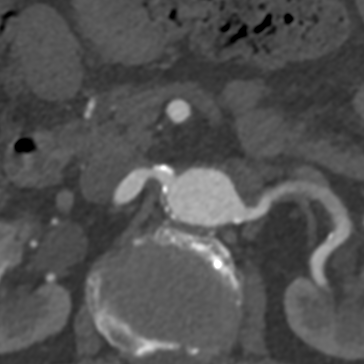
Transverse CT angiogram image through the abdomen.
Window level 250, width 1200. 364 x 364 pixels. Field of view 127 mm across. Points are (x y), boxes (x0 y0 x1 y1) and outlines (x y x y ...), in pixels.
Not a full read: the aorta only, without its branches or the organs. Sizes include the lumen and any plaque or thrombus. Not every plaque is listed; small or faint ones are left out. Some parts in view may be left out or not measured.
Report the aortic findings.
Abdominal aorta outline (191 168 212 168 231 181 237 193 237 217 233 221 214 226 185 223 165 205 163 182 169 176 183 174): not aneurysmal, dissected or narrowed, about 20 mm wide, cut at a slant. Wall calcification: (165 189), along the right wall.